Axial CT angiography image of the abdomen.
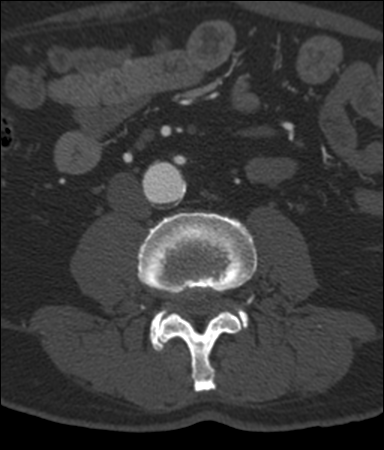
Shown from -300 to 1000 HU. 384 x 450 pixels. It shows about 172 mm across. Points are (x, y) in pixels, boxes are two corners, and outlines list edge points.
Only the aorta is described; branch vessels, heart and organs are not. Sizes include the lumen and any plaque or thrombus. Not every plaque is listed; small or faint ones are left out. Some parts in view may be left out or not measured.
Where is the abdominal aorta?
(143, 162)-(185, 209).
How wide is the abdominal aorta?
Measuring 22 by 18 mm.
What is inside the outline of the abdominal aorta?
Lumen: (162, 182), near 490 HU. Calcified plaque: (183, 190), along the left wall.
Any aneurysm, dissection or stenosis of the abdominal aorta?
No aneurysm, dissection or stenosis.